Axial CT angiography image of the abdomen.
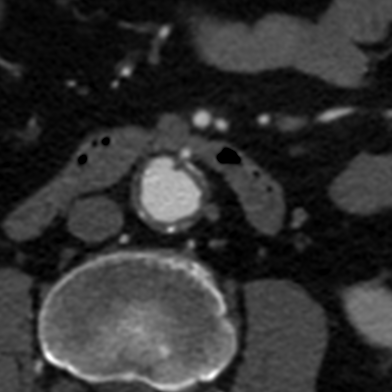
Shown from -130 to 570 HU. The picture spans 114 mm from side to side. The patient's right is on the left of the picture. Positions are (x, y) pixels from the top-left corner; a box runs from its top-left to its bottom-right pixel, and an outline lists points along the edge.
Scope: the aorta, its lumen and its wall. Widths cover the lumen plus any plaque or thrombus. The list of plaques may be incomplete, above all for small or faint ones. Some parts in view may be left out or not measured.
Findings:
Abdominal aorta (138, 156)-(210, 234): not aneurysmal, dissected or narrowed, 23 x 21 mm. Lumen: outline (154, 159) (171, 159) (171, 169) (182, 170) (201, 192) (199, 205) (189, 215) (170, 222) (157, 220) (142, 205) (142, 178), near 350 HU. Non-calcified plaque or thrombus: (162, 225), on the posterior side; outline (174, 156) (191, 161) (206, 176) (210, 187) (208, 210) (189, 229) (177, 227) (175, 221) (189, 216) (200, 205) (202, 191) (182, 169) (174, 169), along the left wall.
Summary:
No aneurysm, dissection or stenosis here. Atherosclerosis, with non-calcified plaque or thrombus.